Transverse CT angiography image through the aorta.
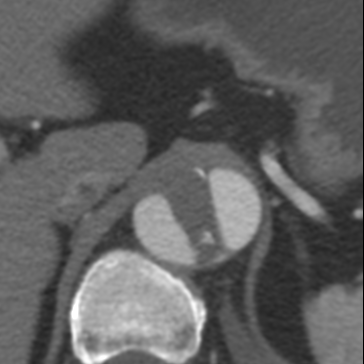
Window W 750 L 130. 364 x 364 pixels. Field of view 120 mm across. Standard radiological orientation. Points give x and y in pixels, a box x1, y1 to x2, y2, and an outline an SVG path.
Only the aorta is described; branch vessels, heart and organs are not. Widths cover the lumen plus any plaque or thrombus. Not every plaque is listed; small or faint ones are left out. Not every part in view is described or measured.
Aorta:
Aorta outline M183 152H212L230 160L247 177L259 201V220L249 240L230 259L212 267H184L161 259L136 232L134 211L148 177L165 160Z: dissected, with a true and a false lumen, about 40 mm across. True lumen: outline M214 170H230L242 176L253 187L259 201L255 230L249 240L237 248L226 244L220 230L209 181Z, along the left wall. False lumen: outline M157 195L166 201L174 222L186 236L193 263L161 259L140 240L136 207L144 199Z, along the right posterior wall, about 240 HU. Non-calcified wall material: outline M183 152H212L239 169L209 172L198 163L192 167L201 180L210 182L219 230L225 244L236 250L234 255L222 253L219 264L212 267L194 266L187 236L160 194L141 197L148 177L165 160Z, near 40 HU.
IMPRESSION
Dissection of the aorta.